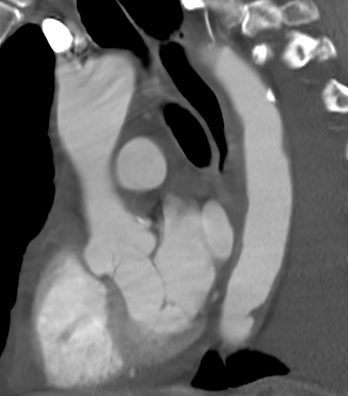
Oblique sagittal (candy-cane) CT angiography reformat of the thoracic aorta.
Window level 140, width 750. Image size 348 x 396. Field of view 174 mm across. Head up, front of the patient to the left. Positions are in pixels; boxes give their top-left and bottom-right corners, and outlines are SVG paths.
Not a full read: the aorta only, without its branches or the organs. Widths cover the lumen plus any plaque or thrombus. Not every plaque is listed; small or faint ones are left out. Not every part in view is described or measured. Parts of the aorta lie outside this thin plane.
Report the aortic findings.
Ascending aorta x1=57 y1=54 x2=134 y2=188: slightly wide (borderline), with no dissection or stenosis, greatest width here about 36 mm.
Aorta from the arch to the descending thoracic part outline M204 36L228 41L258 70L283 117L281 132L288 134L286 249L266 313L235 353H217L213 334L220 330L228 274L241 245L245 155L228 91L187 50L192 39Z: not aneurysmal, dissected or narrowed, up to about 24 mm wide on this picture. Non-calcified wall material: (x=198, y=46); (x=224, y=346); (x=257, y=315). Calcified plaque: (x=270, y=97).